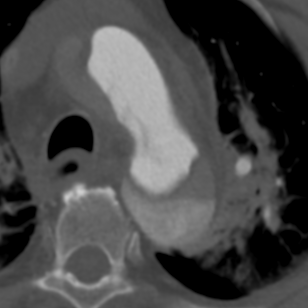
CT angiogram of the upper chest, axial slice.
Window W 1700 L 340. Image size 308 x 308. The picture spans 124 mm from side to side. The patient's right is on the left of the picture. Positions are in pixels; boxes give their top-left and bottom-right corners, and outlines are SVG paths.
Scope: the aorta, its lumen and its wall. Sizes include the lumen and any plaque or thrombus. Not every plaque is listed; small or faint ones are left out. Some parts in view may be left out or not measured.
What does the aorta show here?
Aortic arch: outline M92 18L120 23L147 48L164 78L180 126L197 141L209 167L205 194L212 203V214L207 226L180 246L160 244L150 238L125 203L127 164L135 151L130 133L107 108L82 105L55 63V50L62 37L77 23Z
- finding: dissection
- size: seen along its length, about 34 mm in width
- true lumen: (x=136, y=94), about 670 HU
- false lumen: (x=73, y=52); (x=169, y=216)